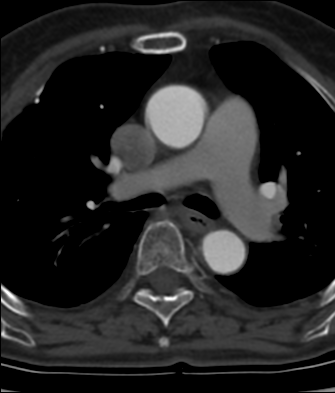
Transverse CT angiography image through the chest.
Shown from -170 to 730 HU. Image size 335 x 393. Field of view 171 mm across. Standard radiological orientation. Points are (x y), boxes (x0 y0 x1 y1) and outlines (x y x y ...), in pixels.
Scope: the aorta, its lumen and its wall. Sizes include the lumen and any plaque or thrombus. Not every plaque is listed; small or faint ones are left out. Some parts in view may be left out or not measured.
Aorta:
Ascending aorta (145 85 206 147): not aneurysmal, dissected or narrowed, about 32 mm across. Contrast-filled lumen: about 450 HU.
Descending thoracic aorta (199 231 245 273): single lumen, without aneurysm or stenosis, measuring 24 by 22 mm.
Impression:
No aneurysm, dissection or stenosis here.